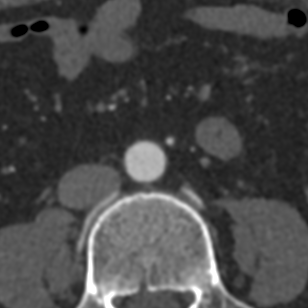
Axial CT angiogram image of the abdomen.
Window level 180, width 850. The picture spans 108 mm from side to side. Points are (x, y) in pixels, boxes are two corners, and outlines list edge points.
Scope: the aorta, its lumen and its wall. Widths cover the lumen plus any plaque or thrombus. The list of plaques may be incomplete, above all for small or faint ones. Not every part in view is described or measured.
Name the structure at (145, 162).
Lumen of the abdominal aorta.
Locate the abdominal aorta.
Outline (137, 143) (152, 143) (164, 155) (162, 171) (150, 181) (139, 181) (127, 171) (127, 151).
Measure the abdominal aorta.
Measuring 14 by 13 mm.
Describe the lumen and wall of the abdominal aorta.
Lumen: about 350 HU.
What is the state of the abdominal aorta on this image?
Unremarkable.